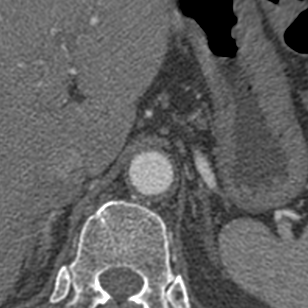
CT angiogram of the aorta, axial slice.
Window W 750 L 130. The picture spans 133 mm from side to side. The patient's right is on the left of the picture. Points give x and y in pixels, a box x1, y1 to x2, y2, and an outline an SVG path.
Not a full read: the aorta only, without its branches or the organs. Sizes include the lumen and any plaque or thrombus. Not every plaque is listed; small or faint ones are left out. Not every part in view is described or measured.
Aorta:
Aorta x1=130 y1=153 x2=171 y2=194: no aneurysm, dissection or stenosis, measuring 19 by 18 mm.
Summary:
No aneurysm, dissection or stenosis here.